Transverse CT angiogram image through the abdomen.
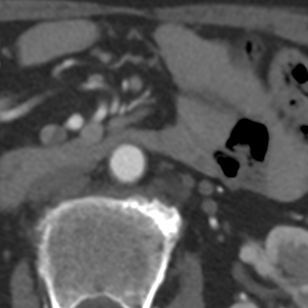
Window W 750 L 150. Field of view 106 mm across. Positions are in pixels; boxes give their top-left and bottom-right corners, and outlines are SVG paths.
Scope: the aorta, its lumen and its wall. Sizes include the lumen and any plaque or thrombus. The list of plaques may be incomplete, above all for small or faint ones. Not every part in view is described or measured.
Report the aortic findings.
Abdominal aorta outline M122 146H133L142 155V170L132 178H119L112 167L114 152Z: no aneurysm, dissection or stenosis, about 11 mm across.